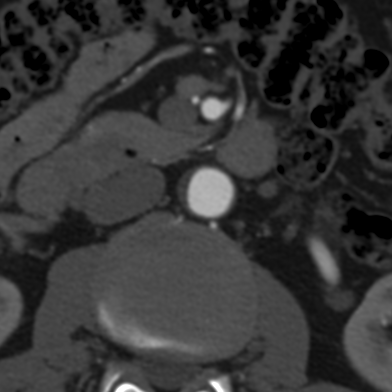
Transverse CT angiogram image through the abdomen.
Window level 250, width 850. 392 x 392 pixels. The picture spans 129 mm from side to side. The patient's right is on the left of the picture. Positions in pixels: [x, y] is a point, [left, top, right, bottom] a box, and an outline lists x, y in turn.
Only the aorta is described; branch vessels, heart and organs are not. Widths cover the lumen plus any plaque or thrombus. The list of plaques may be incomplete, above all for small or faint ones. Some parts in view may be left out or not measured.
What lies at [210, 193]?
Lumen of the abdominal aorta.
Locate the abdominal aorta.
[188, 169, 232, 215].
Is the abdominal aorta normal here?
No aneurysm, dissection or stenosis.
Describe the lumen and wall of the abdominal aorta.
Lumen: near 410 HU.
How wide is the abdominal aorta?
16 x 15 mm.